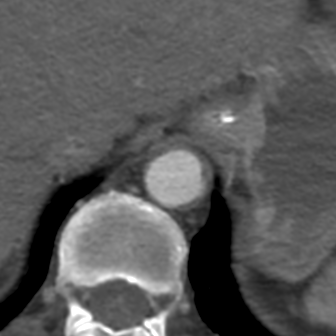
Transverse CT angiography image through the aorta.
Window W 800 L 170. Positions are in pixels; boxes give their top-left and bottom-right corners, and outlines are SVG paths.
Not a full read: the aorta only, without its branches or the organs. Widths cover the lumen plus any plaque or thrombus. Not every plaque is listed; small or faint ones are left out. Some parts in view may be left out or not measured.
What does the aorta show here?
Aorta x1=147 y1=150 x2=204 y2=203: no aneurysm, dissection or stenosis. Patent lumen: about 310 HU.